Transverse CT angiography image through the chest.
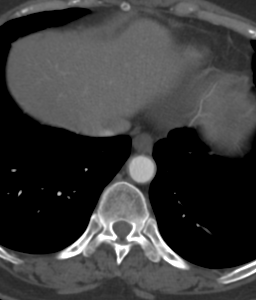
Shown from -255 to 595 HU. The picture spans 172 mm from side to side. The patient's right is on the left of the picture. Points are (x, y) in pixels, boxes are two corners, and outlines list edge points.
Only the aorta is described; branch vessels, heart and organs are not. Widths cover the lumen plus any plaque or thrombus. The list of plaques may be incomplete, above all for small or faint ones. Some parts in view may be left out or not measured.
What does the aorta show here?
Descending aorta: (126, 154)-(154, 182)
- finding: single lumen, without aneurysm or stenosis
- size: measuring 20 by 19 mm
- patent lumen: outline (138, 156) (144, 156) (153, 163) (152, 176) (143, 182) (133, 179) (129, 171) (131, 160)